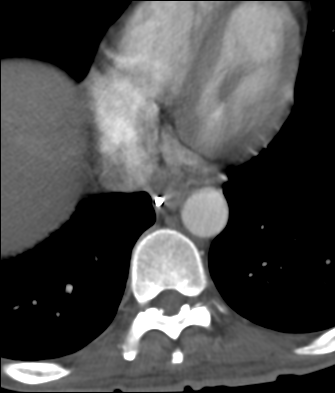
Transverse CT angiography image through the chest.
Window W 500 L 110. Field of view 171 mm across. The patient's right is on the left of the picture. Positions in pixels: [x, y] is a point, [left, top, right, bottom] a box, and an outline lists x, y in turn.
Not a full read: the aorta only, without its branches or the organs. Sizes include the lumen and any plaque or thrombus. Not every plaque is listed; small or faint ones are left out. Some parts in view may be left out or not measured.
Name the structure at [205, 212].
Contrast-filled lumen of the descending aorta.
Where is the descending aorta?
[182, 187, 226, 235].
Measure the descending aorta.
Measuring 25 by 23 mm.
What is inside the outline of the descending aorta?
Contrast-filled lumen: about 200 HU.
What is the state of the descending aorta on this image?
No aneurysm, dissection or stenosis.